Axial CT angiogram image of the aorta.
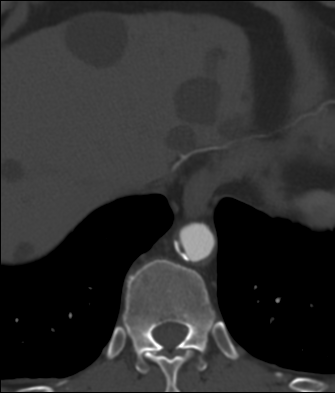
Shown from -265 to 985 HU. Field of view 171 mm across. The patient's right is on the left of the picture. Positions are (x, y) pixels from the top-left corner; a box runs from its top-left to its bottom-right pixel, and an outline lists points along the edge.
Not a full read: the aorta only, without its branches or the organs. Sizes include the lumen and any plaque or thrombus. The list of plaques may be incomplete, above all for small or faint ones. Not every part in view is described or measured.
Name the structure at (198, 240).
Lumen of the aorta.
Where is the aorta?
(173, 223)-(216, 265).
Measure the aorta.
25 x 21 mm.
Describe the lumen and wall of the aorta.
Lumen: (198, 240). Non-calcified wall material: (176, 235), on the right anterior side; (211, 257), on the left posterior side. Wall calcification: (185, 257), along the right posterior wall.
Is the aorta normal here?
Single lumen, without aneurysm or stenosis.